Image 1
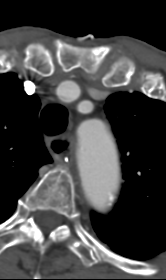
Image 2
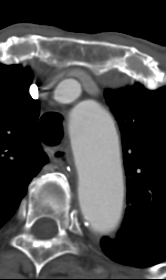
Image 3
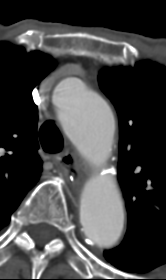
Axial CT angiogram series of the aorta from top to bottom.
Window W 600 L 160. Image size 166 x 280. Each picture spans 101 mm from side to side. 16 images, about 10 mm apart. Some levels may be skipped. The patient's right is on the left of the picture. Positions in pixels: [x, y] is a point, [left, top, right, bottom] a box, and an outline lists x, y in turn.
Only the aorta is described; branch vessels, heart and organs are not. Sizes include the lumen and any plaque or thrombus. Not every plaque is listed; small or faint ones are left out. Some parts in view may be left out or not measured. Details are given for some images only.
Image 1. Aortic arch [78, 122, 117, 206]: not aneurysmal, dissected or narrowed, cut lengthwise, about 22 mm wide.
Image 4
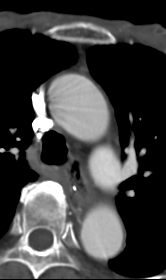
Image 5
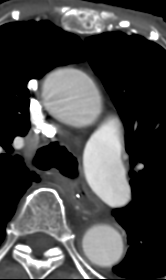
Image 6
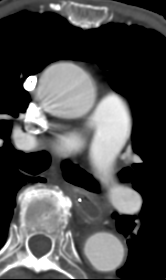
Image 5. Ascending aorta [43, 69, 99, 126]: single lumen, without aneurysm or stenosis, about 31 mm wide, cut at a slant. Descending aorta [81, 217, 127, 265]: no aneurysm, dissection or stenosis, about 29 mm across. Lumen: [102, 244]. Non-calcified plaque or thrombus: [110, 222], on the anterior side.
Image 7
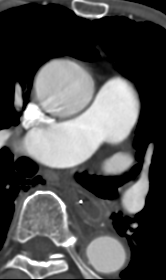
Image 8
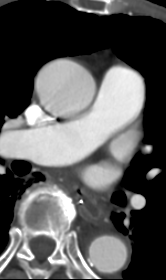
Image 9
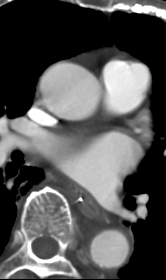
Image 8. Proximal ascending aorta [37, 59, 94, 116]: borderline calibre; not dissected or narrowed, 36 x 34 mm. Descending aorta [86, 230, 131, 275]: not aneurysmal, dissected or narrowed, about 27 mm across. Lumen: [107, 254]. Non-calcified plaque or thrombus: [115, 234], around most of the circumference. Calcified plaque: [91, 264], on the right posterior side.
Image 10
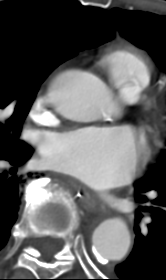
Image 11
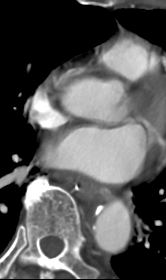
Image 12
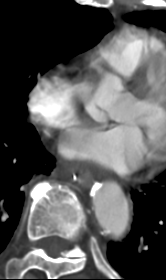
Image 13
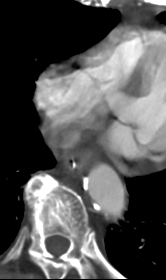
Image 12. Descending aorta [90, 183, 134, 235]: no aneurysm, dissection or stenosis, about 26 mm wide, cut at a slant. Lumen: [111, 210]. Non-calcified plaque or thrombus: [96, 223], on the right posterior side; [131, 211], along the left wall. Calcified plaque: [96, 186], on the right anterior side.
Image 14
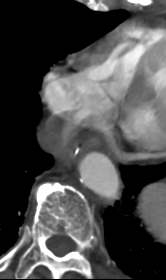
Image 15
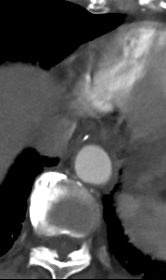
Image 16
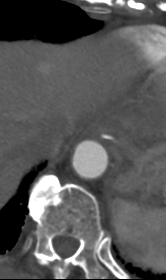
Image 14. Aorta [80, 154, 116, 196]: single lumen, without aneurysm or stenosis, short axis about 20 mm (oblique cut). Calcified plaque: [81, 180], along the right wall.
Conclusion:
Borderline calibre of the proximal ascending aorta, seen from images 8 to 9. No dissection or stenosis on these images. Atherosclerosis, with calcified plaque and non-calcified plaque or thrombus.